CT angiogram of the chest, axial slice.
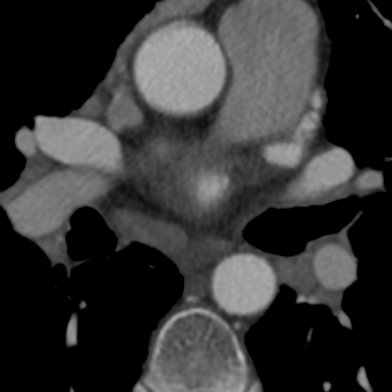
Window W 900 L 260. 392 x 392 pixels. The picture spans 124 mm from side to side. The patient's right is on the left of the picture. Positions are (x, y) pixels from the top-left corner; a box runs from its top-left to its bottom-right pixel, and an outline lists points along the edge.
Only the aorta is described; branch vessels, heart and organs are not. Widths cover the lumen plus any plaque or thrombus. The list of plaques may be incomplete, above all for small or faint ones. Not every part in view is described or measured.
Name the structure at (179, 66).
Lumen of the ascending aorta.
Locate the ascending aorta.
(135, 22)-(225, 112).
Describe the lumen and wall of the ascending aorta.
Lumen: near 380 HU.
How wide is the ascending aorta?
About 29 mm across.
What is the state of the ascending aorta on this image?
Normal.
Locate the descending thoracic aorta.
(213, 254)-(275, 312).
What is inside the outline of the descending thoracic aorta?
Lumen: about 380 HU.
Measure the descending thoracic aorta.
Measuring 20 by 19 mm.
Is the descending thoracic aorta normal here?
Unremarkable.